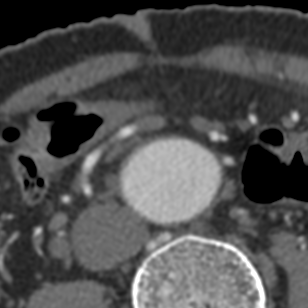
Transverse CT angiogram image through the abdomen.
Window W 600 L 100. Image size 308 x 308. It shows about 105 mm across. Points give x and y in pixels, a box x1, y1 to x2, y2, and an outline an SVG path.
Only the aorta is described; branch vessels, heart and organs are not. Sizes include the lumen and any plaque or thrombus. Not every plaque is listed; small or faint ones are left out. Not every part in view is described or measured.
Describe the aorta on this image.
Abdominal aorta x1=121 y1=138 x2=221 y2=222: aneurysmal, measuring 35 by 29 mm.